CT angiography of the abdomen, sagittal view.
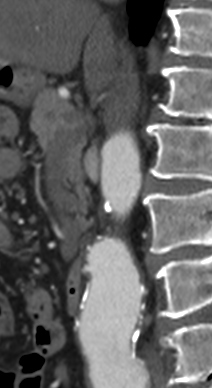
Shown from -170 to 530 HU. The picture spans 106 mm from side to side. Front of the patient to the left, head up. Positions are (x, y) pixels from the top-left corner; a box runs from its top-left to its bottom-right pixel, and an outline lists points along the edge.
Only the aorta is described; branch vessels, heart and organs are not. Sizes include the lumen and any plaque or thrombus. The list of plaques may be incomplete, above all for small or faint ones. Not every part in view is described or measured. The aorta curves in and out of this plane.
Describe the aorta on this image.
Abdominal aorta (100, 132)-(141, 214): single lumen, without aneurysm or stenosis, up to about 20 mm wide on this picture. Wall calcification: (107, 208).
Abdominal aorta (75, 231)-(148, 363): aneurysmal, greatest width here about 32 mm. Non-calcified plaque or thrombus: outline (105, 231) (123, 231) (124, 237) (130, 240) (131, 250) (120, 238) (105, 235). Wall calcification: (85, 296); (135, 336); (142, 288).